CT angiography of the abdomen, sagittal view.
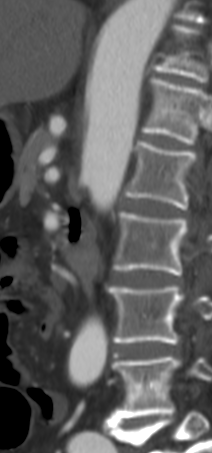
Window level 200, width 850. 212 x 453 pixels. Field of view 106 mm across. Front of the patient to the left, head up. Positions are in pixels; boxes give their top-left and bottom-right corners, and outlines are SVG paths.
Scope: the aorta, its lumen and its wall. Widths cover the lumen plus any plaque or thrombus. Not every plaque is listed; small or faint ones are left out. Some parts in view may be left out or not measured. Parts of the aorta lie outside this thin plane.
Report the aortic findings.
Aorta from the descending thoracic part to the abdominal part outline M130 0L173 1L141 71L136 121L119 187L109 206H98L93 199L91 189L82 182V156L89 128L87 88L102 30L109 18Z: single lumen, without aneurysm or stenosis, up to about 26 mm wide on this picture.
Abdominal aorta outline M89 321H97L103 330L106 340L104 363L97 376L90 382H77L72 379L70 368L66 367L70 363L67 355L70 345L74 344L82 328Z: not aneurysmal, dissected or narrowed, up to about 18 mm wide on this picture.